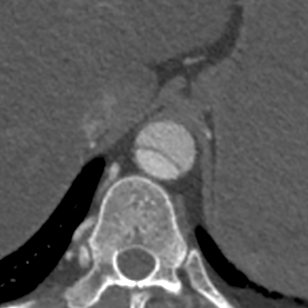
CT angiography of the aorta, axial slice.
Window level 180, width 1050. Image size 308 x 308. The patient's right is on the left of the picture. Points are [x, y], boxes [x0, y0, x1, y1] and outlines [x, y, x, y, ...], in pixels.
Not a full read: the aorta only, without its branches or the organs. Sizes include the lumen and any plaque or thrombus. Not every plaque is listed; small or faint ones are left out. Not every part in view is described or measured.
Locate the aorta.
[137, 120, 193, 178].
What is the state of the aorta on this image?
Dissection.
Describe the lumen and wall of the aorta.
True lumen: outline [137, 150, 148, 150, 169, 158, 180, 171, 176, 178, 166, 178, 158, 170, 140, 164, 137, 161], along the right posterior wall, near 380 HU. False lumen: outline [167, 120, 171, 120, 175, 125, 182, 125, 193, 140, 193, 161, 186, 170, 181, 170, 178, 164, 162, 155, 159, 149, 143, 149, 137, 142, 139, 133, 147, 125], along the left anterior wall, about 290 HU.